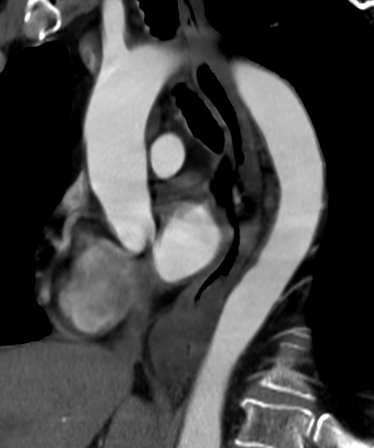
CT angiography, oblique sagittal view along the aortic arch.
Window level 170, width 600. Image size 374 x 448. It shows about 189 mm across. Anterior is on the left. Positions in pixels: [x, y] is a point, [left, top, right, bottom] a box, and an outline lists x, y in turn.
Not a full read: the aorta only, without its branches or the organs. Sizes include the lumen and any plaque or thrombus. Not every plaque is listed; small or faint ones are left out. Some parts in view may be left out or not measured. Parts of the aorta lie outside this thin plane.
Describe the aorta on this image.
Aorta from the ascending part to the arch [84, 46, 172, 178]: single lumen, without aneurysm or stenosis, up to about 30 mm wide on this picture.
Aorta from the descending thoracic part to the diaphragm outline [240, 64, 280, 80, 302, 108, 321, 162, 321, 205, 307, 249, 260, 324, 229, 365, 217, 412, 217, 447, 181, 447, 192, 397, 226, 303, 234, 286, 241, 284, 243, 272, 265, 231, 274, 230, 282, 198, 281, 181, 269, 145, 238, 88, 235, 72]: no aneurysm, dissection or stenosis, greatest width here about 23 mm. Non-calcified wall material: outline [266, 231, 272, 232, 271, 237, 263, 249, 257, 265, 244, 275, 243, 272, 248, 267, 249, 261, 253, 257, 252, 254, 259, 247].